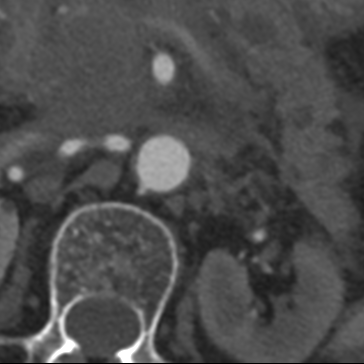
Axial CT angiography image of the abdomen.
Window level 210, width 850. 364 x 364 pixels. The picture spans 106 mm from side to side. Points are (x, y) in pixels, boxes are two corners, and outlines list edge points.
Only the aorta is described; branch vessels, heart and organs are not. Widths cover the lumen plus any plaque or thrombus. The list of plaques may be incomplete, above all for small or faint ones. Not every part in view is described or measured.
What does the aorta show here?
Abdominal aorta: outline (152, 138) (171, 138) (188, 153) (185, 176) (167, 190) (148, 188) (136, 172) (140, 150)
- finding: single lumen, without aneurysm or stenosis
- size: measuring 16 by 15 mm
- contrast-filled lumen: near 340 HU